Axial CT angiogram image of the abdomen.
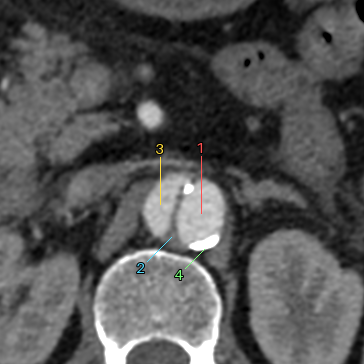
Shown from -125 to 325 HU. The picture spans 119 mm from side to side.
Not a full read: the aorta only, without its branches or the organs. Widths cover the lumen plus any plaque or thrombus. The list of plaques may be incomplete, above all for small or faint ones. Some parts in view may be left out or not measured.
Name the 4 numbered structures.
1. True lumen of the abdominal aorta.
2. Non-calcified plaque or thrombus in the abdominal aorta.
3. False lumen of the abdominal aorta.
4. Calcified plaque in the abdominal aorta.
Dissection of the abdominal aorta. Aortic wall calcification.